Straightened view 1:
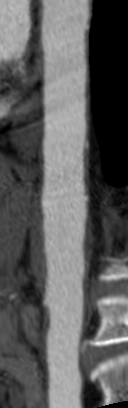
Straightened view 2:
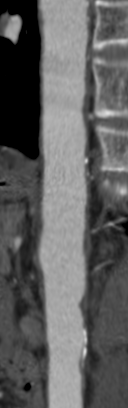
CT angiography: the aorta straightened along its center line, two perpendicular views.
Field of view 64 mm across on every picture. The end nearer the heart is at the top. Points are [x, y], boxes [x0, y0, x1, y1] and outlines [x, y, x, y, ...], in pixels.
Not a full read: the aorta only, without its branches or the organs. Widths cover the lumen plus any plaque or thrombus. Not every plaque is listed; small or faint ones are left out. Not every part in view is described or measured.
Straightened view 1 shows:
Aorta from the descending thoracic part to the abdominal part [35, 0, 93, 407]: no aneurysm, dissection or stenosis, cut off-center by this plane. Non-calcified plaque or thrombus: outline [40, 246, 44, 247, 46, 263, 37, 265, 35, 252]; [82, 372]; outline [88, 235, 91, 236, 89, 241, 91, 251, 84, 253, 83, 239].
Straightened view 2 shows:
Aorta from the descending thoracic part to the abdominal part [29, 0, 92, 407]: single lumen, without aneurysm or stenosis, up to about 25 mm wide on this picture. Non-calcified plaque or thrombus: [34, 249]; [45, 385]. Wall calcification: [84, 333]; [84, 351].
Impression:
No aneurysm, dissection or stenosis here. Atherosclerosis, with calcified and non-calcified wall material.